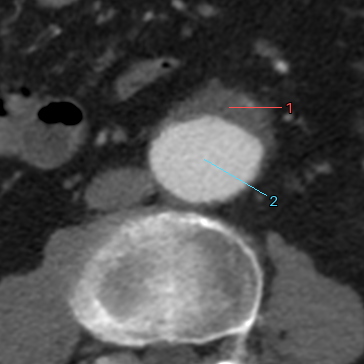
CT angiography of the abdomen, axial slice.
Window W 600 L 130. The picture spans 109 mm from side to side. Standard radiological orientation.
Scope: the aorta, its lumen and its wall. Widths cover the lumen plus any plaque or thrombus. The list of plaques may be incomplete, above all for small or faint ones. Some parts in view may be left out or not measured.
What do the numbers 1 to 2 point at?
1. Non-calcified plaque or thrombus in the abdominal aorta.
2. Contrast-filled lumen of the abdominal aorta.
Aneurysm of the abdominal aorta. Non-calcified plaque or thrombus.